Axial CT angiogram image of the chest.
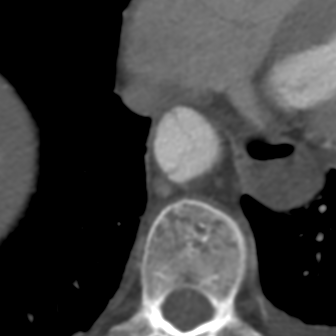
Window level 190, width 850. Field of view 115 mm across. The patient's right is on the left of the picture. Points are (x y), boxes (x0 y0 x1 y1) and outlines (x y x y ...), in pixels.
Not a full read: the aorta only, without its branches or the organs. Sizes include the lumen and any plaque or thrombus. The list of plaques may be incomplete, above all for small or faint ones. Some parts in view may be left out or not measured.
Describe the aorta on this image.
Descending aorta: (154 108 218 179)
- finding: dissected, with a true and a false lumen
- size: 24 x 22 mm
- true lumen: outline (168 114 176 115 189 134 187 155 173 171 165 171 154 153 158 124), along the right wall
- false lumen: outline (175 108 187 108 198 114 210 126 217 141 216 157 200 173 188 179 169 176 186 159 190 149 188 128 174 112), on the left side, near 320 HU